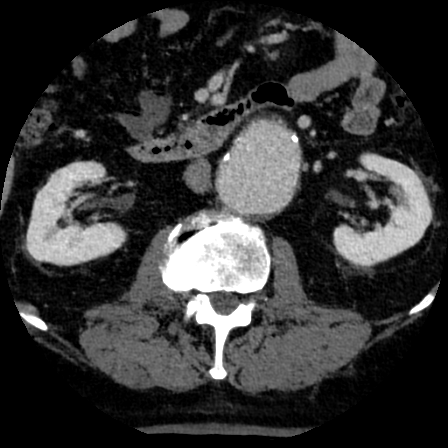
Transverse CT image through the abdomen.
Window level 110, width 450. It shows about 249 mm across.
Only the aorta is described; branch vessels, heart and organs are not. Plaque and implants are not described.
Aortic parts shown: abdominal aorta.
Venous phase. The aortic blood measures about 180 HU.